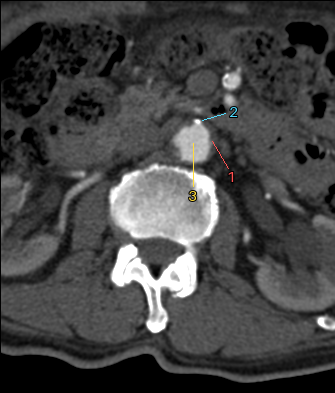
Transverse CT angiogram image through the abdomen.
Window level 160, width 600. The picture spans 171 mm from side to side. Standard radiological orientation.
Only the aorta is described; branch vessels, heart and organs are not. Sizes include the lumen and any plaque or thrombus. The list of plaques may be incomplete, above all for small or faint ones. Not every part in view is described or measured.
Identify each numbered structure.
1. Non-calcified wall material in the abdominal aorta.
2. Wall calcification in the abdominal aorta.
3. Lumen of the abdominal aorta.
No aneurysm, dissection or stenosis here. Calcified and non-calcified wall material.